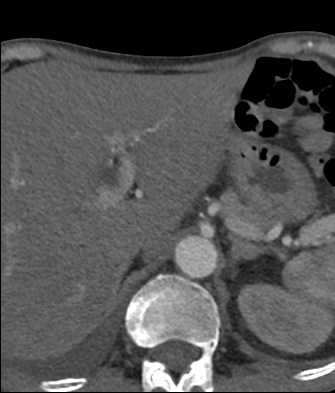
Axial CT angiogram image of the aorta.
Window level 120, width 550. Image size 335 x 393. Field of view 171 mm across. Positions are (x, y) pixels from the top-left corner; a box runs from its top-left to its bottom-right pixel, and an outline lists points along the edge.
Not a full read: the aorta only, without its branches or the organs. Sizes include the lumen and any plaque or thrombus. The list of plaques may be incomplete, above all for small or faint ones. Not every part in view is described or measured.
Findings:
Aorta (176, 237)-(215, 277): no aneurysm, dissection or stenosis, 21 x 20 mm.
Impression:
No aneurysm, dissection or stenosis here.